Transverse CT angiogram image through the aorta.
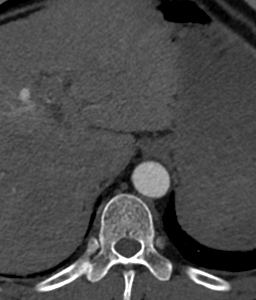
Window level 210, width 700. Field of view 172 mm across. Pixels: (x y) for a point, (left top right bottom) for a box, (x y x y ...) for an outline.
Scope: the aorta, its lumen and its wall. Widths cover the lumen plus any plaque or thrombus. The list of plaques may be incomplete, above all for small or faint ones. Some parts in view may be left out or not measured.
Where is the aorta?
Outline (147 162 158 163 168 175 168 187 162 195 149 196 140 192 135 186 133 179 134 171 139 165).
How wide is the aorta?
Measuring 25 by 23 mm.
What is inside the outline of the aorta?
Lumen: about 310 HU.
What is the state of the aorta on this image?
No aneurysm, dissection or stenosis.